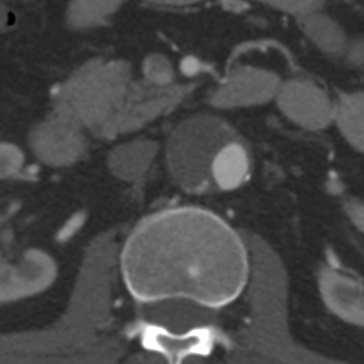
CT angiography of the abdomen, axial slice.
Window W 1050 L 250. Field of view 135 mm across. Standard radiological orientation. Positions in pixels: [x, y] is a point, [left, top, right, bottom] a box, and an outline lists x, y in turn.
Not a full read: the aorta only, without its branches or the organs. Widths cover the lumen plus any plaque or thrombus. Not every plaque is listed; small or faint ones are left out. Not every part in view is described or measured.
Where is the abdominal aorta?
Outline [194, 121, 213, 121, 233, 134, 246, 154, 248, 179, 244, 183, 213, 194, 194, 194, 174, 181, 167, 167, 167, 148, 174, 134].
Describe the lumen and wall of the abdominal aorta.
True lumen: [230, 166], along the left wall, about 370 HU. False lumen: [192, 153], on the right anterior side, near 30 HU.
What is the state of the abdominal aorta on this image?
Dissection, with two lumens.
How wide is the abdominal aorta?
About 29 mm across.